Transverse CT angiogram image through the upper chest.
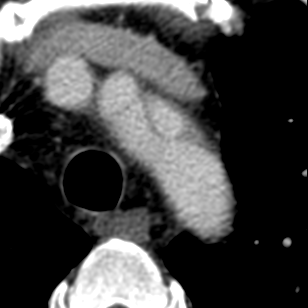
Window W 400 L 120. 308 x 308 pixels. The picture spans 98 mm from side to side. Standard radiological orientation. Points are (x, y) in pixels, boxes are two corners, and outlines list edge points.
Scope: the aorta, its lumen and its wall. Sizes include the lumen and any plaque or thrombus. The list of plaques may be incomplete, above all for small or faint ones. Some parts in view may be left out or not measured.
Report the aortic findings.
Aortic arch outline (119, 75) (128, 75) (144, 94) (157, 96) (179, 113) (196, 133) (200, 145) (219, 160) (227, 183) (227, 217) (216, 234) (199, 234) (178, 215) (159, 179) (119, 141) (110, 121) (100, 114) (100, 90): part of a dissection that this cut does not show well, cut off-center by this plane. True lumen: outline (119, 76) (137, 84) (139, 97) (144, 101) (143, 110) (137, 110) (109, 87); outline (149, 96) (157, 96) (183, 117) (186, 122) (183, 133) (167, 137) (148, 120). False lumen: outline (103, 85) (140, 111) (159, 136) (187, 140) (217, 158) (227, 183) (227, 209) (216, 234) (199, 234) (190, 227) (169, 200) (154, 174) (155, 169) (129, 151) (117, 137) (119, 132) (114, 130) (112, 121) (100, 114), about 210 HU.